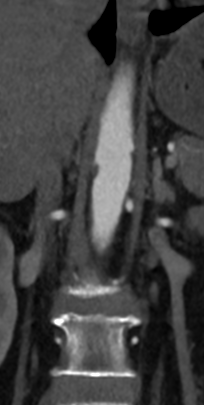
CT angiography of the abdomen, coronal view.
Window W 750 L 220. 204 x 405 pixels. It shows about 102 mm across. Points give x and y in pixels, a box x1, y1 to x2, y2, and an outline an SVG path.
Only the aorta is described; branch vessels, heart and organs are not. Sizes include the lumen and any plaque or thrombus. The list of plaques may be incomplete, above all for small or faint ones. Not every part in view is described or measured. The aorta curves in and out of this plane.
Findings:
Aorta from the diaphragm to the abdominal part x1=92 y1=79 x2=133 y2=244: not aneurysmal, dissected or narrowed, only partly in this plane.
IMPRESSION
No aneurysm, dissection or stenosis here.